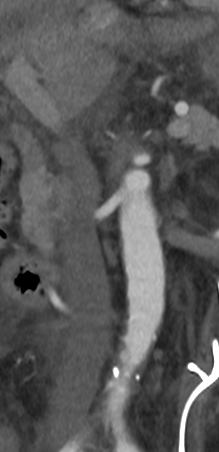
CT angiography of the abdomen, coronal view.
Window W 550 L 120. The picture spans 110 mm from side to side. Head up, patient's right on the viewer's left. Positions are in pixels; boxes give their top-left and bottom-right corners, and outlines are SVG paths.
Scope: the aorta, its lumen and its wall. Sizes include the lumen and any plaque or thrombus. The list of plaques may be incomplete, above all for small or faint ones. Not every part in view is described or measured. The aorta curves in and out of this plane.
Findings:
Abdominal aorta outline M135 169L146 174L145 193L167 272L164 313L128 405L119 416H111L95 411L111 382L110 368L120 360L126 325L118 222L122 208L112 196L124 185L121 174Z: no aneurysm, dissection or stenosis, up to about 20 mm wide on this picture. Non-calcified plaque or thrombus: outline M109 385L111 386L107 401L109 411L96 413V407L100 405L106 387Z; outline M143 358L146 359L144 370L140 375L134 376L137 386L132 392L128 405L123 407L128 393L126 385L130 372Z. Calcified plaque: (x=116, y=372); (x=137, y=377).
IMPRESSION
No aneurysm, dissection or stenosis here. Atherosclerosis, with calcified and non-calcified wall material.